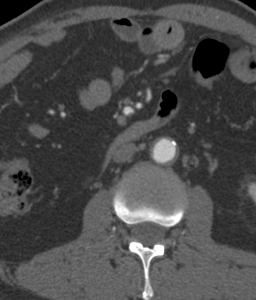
Transverse CT angiogram image through the abdomen.
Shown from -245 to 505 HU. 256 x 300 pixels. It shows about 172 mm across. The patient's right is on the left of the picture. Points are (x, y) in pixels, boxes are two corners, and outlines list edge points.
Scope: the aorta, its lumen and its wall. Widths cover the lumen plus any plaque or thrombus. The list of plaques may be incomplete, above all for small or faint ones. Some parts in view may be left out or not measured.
Aorta:
Abdominal aorta (150, 136)-(178, 164): no aneurysm, dissection or stenosis, measuring 20 by 19 mm. Patent lumen: outline (162, 139) (168, 140) (175, 148) (173, 156) (163, 162) (157, 161) (153, 156) (155, 145). Wall calcification: (173, 143), on the left anterior side.
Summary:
No aneurysm, dissection or stenosis here. Aortic wall calcification.